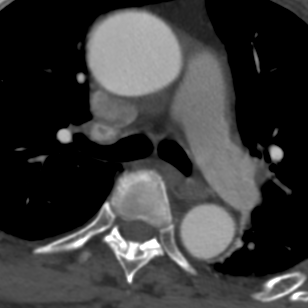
CT angiogram of the chest, axial slice.
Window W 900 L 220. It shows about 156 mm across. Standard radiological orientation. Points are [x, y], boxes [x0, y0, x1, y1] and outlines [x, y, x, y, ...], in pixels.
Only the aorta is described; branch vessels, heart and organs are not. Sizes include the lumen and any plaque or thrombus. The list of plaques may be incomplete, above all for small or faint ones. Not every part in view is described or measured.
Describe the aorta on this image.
Ascending aorta outline [122, 12, 145, 12, 154, 16, 169, 28, 177, 41, 180, 51, 179, 70, 172, 80, 160, 88, 140, 95, 122, 95, 105, 88, 96, 79, 90, 66, 92, 34, 104, 20]: aneurysm, measuring 47 by 42 mm.
Descending aorta outline [199, 206, 221, 208, 233, 223, 233, 235, 229, 243, 212, 256, 194, 255, 182, 239, 183, 219, 190, 211]: not aneurysmal, dissected or narrowed, about 26 mm across.